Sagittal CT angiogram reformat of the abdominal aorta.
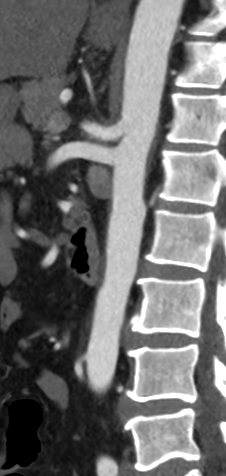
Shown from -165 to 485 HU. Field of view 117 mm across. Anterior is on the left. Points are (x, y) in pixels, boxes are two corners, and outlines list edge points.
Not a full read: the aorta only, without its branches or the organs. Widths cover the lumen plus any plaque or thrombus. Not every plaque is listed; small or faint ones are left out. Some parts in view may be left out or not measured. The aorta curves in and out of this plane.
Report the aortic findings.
Aorta from the descending thoracic part to the abdominal part outline (141, 0) (183, 0) (166, 53) (150, 169) (143, 174) (146, 206) (115, 367) (106, 386) (96, 390) (87, 371) (87, 336) (105, 278) (99, 272) (113, 200) (109, 150) (121, 141) (112, 137) (112, 126) (122, 118) (126, 57): no aneurysm, dissection or stenosis, greatest width here about 21 mm. Non-calcified plaque or thrombus: (103, 264); (110, 208); outline (153, 138) (156, 139) (155, 147) (151, 153) (149, 168) (146, 169) (146, 158).